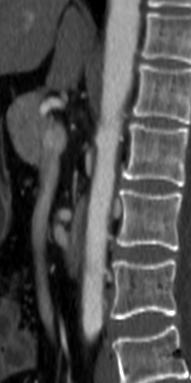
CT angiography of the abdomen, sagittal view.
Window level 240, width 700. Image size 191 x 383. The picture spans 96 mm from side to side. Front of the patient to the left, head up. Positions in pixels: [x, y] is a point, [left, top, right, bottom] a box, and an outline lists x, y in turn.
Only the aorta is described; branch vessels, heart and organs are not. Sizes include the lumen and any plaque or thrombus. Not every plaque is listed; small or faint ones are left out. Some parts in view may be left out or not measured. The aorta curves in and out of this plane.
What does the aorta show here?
Aorta from the descending thoracic part to the abdominal part outline [106, 0, 142, 0, 142, 15, 136, 35, 140, 45, 132, 60, 130, 87, 120, 116, 120, 127, 125, 130, 115, 150, 107, 214, 102, 279, 105, 318, 89, 336, 80, 307, 88, 207, 97, 163, 97, 144, 92, 139, 102, 117, 105, 60, 100, 55, 106, 43]: single lumen, without aneurysm or stenosis, up to about 18 mm wide on this picture.